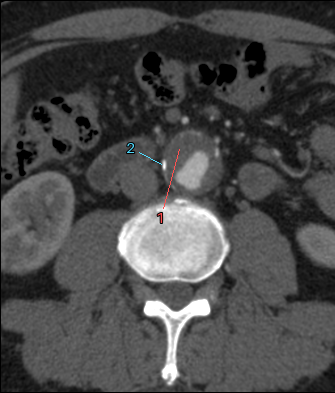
Axial CT angiogram image of the abdomen.
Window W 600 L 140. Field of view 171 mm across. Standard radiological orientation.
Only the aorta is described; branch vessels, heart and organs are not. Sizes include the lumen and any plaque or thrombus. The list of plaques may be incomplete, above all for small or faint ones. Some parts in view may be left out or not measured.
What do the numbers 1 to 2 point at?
1. Non-calcified wall material in the abdominal aorta.
2. Calcified plaque in the abdominal aorta.
Aneurysm of the abdominal aorta. Calcified and non-calcified wall material.